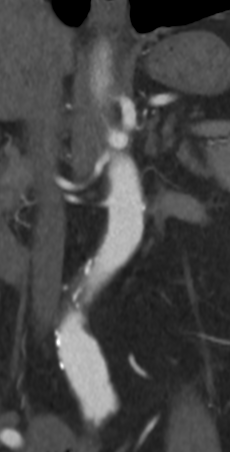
Coronal CT angiogram reformat of the abdominal aorta.
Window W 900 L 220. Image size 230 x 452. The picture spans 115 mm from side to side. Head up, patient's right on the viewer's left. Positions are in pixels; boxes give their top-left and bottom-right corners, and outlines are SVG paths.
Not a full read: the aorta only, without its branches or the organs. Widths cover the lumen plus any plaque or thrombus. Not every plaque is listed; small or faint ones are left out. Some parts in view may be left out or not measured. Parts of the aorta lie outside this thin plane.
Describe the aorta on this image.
Abdominal aorta outline M106 152L129 157L146 208L132 251L105 277L111 281L97 284L83 300L94 303L82 307L80 323L96 342L115 398L113 410L85 411L60 366L56 329L66 320L61 302L86 273L84 264L98 256L108 232L112 187L111 162L102 159Z: single lumen, without aneurysm or stenosis, up to about 20 mm wide on this picture. Non-calcified plaque or thrombus: outline M68 297L76 307L82 302L91 304L83 306L81 312L71 310L63 316L61 303Z, about 70 HU. Wall calcification: (x=58, y=342); (x=62, y=365).